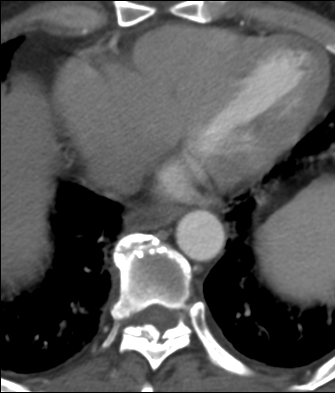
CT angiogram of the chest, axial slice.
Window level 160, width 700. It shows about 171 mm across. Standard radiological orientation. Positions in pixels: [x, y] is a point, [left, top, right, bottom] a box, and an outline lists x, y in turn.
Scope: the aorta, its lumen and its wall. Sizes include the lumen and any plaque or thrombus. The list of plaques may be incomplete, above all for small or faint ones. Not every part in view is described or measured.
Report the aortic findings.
Descending thoracic aorta outline [194, 211, 207, 211, 213, 215, 223, 231, 223, 241, 218, 252, 204, 260, 190, 257, 178, 244, 178, 224, 187, 214]: single lumen, without aneurysm or stenosis, measuring 26 by 24 mm.